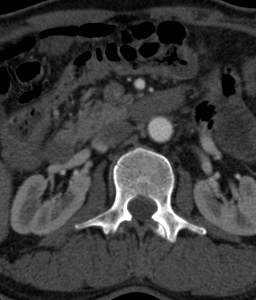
Transverse CT angiogram image through the abdomen.
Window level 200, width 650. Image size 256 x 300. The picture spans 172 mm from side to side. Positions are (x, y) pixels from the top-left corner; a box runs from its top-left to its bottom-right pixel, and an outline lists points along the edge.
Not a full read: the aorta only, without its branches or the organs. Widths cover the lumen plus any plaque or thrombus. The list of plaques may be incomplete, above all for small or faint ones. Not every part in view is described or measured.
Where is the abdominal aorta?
Outline (156, 118) (163, 118) (170, 124) (171, 132) (165, 139) (157, 140) (149, 131) (149, 124).
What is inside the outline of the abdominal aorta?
Lumen: about 280 HU.
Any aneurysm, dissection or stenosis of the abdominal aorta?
No aneurysm, dissection or stenosis.
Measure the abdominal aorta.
Diameter about 15 mm.